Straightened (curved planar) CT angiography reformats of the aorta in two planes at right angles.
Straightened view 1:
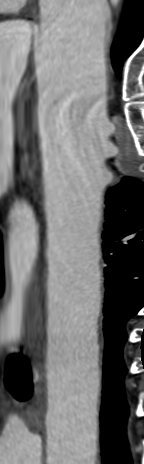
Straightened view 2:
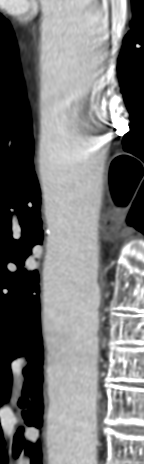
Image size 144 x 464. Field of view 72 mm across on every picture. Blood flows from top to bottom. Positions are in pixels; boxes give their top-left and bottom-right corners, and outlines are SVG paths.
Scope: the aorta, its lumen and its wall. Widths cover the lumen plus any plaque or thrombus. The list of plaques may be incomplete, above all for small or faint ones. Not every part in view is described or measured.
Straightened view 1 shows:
Aorta from the ascending part to the descending thoracic part outline M32 0H101L105 8L104 106L116 131L107 140L117 150L102 160L111 178L100 192L97 220L100 298L95 323L94 463H47L49 246L35 60L42 20L37 14L40 1Z: mild dilatation in the arch, greatest width here about 35 mm.
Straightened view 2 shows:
Aorta from the ascending part to the descending thoracic part outline M40 0H101L108 16L107 43L101 62L105 83L100 90L107 95L108 125L105 128L108 141L103 155L96 227V281L99 287L96 463H49V349L43 301L48 223L39 160L43 19L36 13L43 11Z: single lumen, without aneurysm or stenosis, up to about 33 mm wide on this picture. Calcified plaque: (x=48, y=231).
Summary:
Mild dilatation of the aortic arch. Atherosclerosis, with calcified plaque.